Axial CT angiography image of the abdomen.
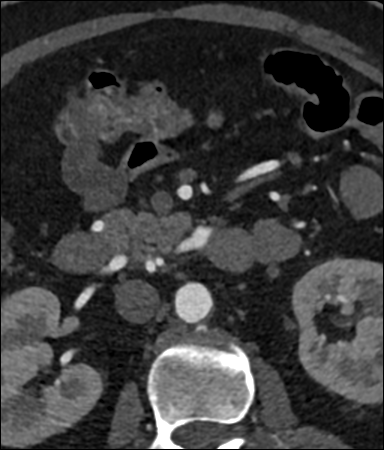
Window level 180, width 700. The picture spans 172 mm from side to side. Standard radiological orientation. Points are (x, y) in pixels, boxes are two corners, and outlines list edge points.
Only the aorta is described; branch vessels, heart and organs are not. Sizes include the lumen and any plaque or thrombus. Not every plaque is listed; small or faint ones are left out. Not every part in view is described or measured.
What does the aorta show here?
[{"segment": "abdominal aorta", "location": "(176, 282)-(212, 321)", "finding": "single lumen, without aneurysm or stenosis", "size": "about 17 mm across"}]